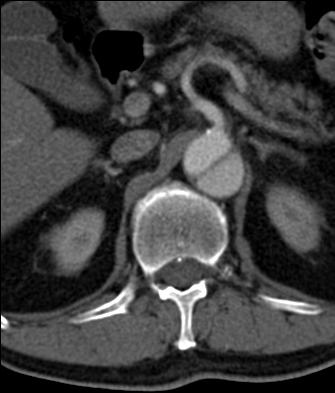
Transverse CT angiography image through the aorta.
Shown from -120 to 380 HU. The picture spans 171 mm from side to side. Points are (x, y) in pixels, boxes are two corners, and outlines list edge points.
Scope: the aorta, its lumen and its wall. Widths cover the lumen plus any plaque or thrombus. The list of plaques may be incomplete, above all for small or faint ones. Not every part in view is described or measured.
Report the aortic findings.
Aorta outline (206, 132) (212, 132) (225, 138) (230, 151) (241, 161) (241, 184) (230, 194) (213, 195) (205, 192) (198, 186) (195, 178) (186, 171) (183, 164) (187, 147): dissected, with a true and a false lumen, 34 x 26 mm. True lumen: (204, 152), along the right anterior wall, near 200 HU. False lumen: (224, 179), along the left posterior wall, near 170 HU. Wall calcification: (208, 132), on the anterior side.